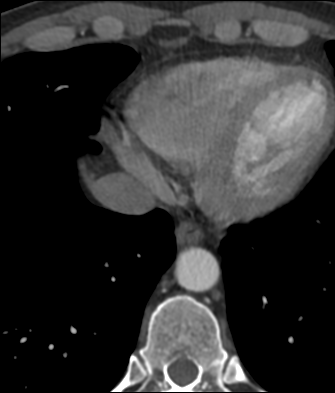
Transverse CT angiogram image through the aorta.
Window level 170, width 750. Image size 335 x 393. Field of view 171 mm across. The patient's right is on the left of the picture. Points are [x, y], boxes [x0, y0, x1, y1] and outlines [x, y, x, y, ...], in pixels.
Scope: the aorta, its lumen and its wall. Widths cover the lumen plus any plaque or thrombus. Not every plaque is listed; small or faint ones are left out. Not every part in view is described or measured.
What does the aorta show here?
Aorta outline [190, 249, 204, 250, 214, 258, 218, 275, 207, 289, 188, 289, 178, 280, 179, 257]: not aneurysmal, dissected or narrowed, measuring 22 by 21 mm. Lumen: about 300 HU.